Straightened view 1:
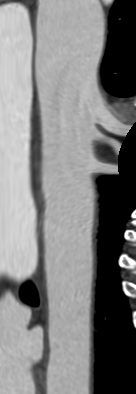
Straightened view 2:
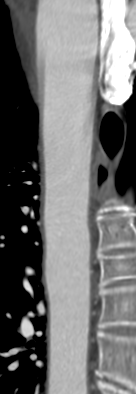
CT angiography: the aorta straightened along its center line, two perpendicular views.
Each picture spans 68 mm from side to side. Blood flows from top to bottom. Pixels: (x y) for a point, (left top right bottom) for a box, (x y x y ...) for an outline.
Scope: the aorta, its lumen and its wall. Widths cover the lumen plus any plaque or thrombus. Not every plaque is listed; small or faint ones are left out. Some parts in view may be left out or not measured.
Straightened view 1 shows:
[{"segment": "aorta from the ascending part to the descending thoracic part", "location": "outline (38 0 99 0 104 15 96 80 107 111 92 146 95 169 89 177 94 189 96 223 90 238 88 393 47 393 46 389 50 310 44 260 43 137 35 78)", "finding": "not aneurysmal, dissected or narrowed", "size": "up to about 34 mm wide on this picture"}]
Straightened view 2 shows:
[{"segment": "aorta from the ascending part to the descending thoracic part", "location": "outline (39 0 94 0 97 4 100 43 93 67 96 72 92 81 94 106 87 203 93 226 88 235 86 393 48 393 50 301 45 275 47 240 41 209 46 194 42 128 44 99 36 50)", "finding": "no aneurysm, dissection or stenosis", "size": "greatest width here about 31 mm", "non-calcified plaque or thrombus": "(90 225)"}]
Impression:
No aneurysm, dissection or stenosis here. Atherosclerosis, with non-calcified plaque or thrombus.